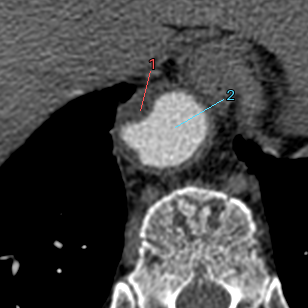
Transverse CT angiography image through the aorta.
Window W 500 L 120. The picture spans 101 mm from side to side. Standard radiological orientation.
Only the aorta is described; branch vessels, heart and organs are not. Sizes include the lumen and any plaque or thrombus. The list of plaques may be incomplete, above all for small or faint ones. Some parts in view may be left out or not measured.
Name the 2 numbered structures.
1. Non-calcified plaque or thrombus in the aorta.
2. Patent lumen of the aorta.
No aneurysm, dissection or stenosis here. Non-calcified plaque or thrombus.